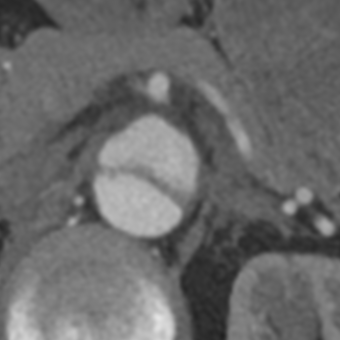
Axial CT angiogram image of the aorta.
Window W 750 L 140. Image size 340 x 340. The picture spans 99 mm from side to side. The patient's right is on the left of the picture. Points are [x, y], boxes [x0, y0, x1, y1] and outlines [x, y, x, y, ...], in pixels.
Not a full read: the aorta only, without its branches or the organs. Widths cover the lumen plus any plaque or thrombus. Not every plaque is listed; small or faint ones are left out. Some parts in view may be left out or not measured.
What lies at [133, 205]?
True lumen of the aorta.
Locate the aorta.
[96, 129, 194, 234].
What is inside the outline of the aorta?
True lumen: outline [118, 173, 134, 175, 168, 196, 178, 208, 178, 220, 160, 234, 133, 234, 113, 225, 101, 213, 96, 179, 105, 174, 113, 178], on the right posterior side. False lumen: outline [127, 129, 173, 129, 182, 136, 194, 155, 194, 183, 185, 189, 177, 179, 176, 186, 171, 186, 157, 177, 153, 168, 141, 163, 106, 165, 106, 157], on the left anterior side, near 260 HU.
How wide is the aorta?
33 x 27 mm.
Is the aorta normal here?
Dissected, with a true and a false lumen.